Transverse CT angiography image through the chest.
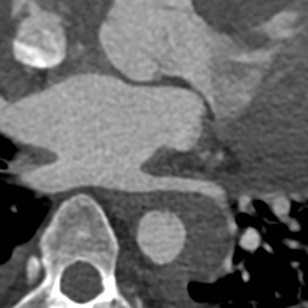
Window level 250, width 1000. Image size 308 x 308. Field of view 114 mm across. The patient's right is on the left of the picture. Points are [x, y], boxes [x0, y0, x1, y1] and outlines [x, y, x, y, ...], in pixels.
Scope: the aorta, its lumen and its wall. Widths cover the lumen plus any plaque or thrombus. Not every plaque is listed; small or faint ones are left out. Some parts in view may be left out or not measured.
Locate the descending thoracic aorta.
Outline [175, 195, 206, 198, 225, 219, 225, 251, 210, 270, 197, 275, 175, 275, 163, 270, 141, 250, 137, 242, 139, 220, 163, 200].
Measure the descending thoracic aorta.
Diameter about 32 mm.
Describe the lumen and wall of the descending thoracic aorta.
True lumen: [161, 236], on the right side, near 370 HU. Non-calcified wall material: [205, 234], along the left wall, about 60 HU.
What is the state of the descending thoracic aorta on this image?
Dissected segment.